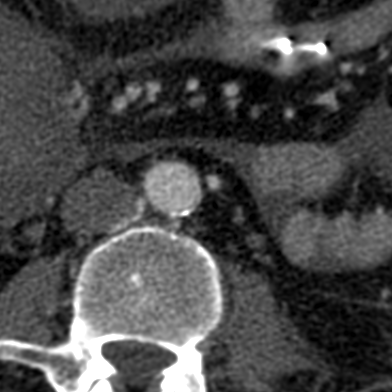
CT angiography of the abdomen, axial slice.
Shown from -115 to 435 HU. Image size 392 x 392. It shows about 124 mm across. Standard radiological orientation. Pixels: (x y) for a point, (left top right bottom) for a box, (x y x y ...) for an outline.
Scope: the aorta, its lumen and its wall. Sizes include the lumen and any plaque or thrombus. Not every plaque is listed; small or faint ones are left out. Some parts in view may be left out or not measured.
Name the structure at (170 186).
Contrast-filled lumen of the abdominal aorta.
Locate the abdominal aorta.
(146 162 200 217).
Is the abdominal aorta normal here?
No aneurysm, dissection or stenosis.
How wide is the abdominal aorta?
About 18 mm across.
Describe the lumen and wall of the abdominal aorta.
Contrast-filled lumen: about 230 HU. Calcified plaque: (185 212), on the left posterior side.